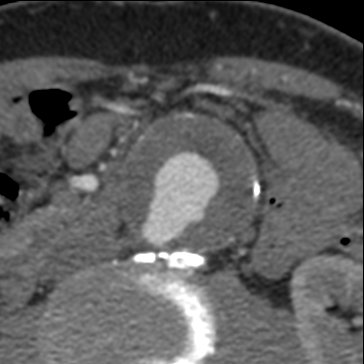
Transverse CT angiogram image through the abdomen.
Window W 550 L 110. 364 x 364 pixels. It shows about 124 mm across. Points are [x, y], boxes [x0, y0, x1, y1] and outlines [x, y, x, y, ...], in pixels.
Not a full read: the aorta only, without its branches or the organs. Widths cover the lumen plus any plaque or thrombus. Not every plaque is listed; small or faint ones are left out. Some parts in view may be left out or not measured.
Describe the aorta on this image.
Abdominal aorta [123, 112, 258, 250]: aneurysmal, diameter about 47 mm. Lumen: outline [186, 153, 196, 154, 213, 170, 217, 180, 215, 192, 201, 210, 203, 216, 199, 220, 191, 220, 177, 236, 154, 244, 143, 235, 143, 225, 155, 198, 157, 174, 171, 158], on the right posterior side. Non-calcified plaque or thrombus: [232, 203], around most of the circumference, about 50 HU. Calcified plaque: [256, 190], along the left wall.